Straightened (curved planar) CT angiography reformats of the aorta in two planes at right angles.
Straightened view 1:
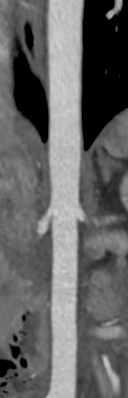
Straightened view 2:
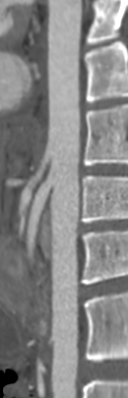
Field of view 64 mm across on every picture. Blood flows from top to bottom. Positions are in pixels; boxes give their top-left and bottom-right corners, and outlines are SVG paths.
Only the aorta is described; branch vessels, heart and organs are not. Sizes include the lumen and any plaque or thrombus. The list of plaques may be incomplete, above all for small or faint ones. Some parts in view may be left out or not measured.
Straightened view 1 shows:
Aorta from the descending thoracic part to the abdominal part x1=46 y1=0 x2=83 y2=397: unremarkable, greatest width here about 16 mm.
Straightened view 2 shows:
Aorta from the descending thoracic part to the abdominal part x1=43 y1=0 x2=81 y2=397: unremarkable, up to about 16 mm wide on this picture.
IMPRESSION
Normal aorta here.